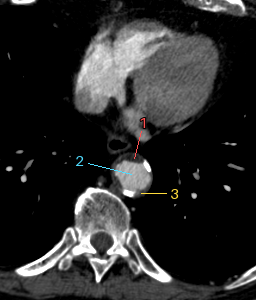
Transverse CT angiography image through the chest.
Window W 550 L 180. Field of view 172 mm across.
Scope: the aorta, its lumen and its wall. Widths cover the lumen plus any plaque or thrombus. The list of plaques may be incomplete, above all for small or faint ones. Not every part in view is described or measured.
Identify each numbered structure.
1. Non-calcified wall material in the descending aorta.
2. Contrast-filled lumen of the descending aorta.
3. Calcified plaque in the descending aorta.
No aneurysm, dissection or stenosis here. Calcified and non-calcified wall material.